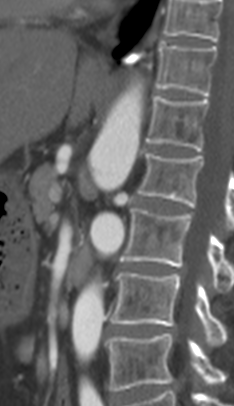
CT angiography of the abdomen, sagittal view.
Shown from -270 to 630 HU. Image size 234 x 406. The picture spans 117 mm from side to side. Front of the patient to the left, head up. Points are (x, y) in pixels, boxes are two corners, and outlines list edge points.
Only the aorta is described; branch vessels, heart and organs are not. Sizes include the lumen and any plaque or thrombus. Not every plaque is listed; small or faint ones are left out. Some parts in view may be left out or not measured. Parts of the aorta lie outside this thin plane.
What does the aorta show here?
Abdominal aorta outline (133, 86) (140, 87) (138, 89) (140, 122) (136, 152) (124, 179) (114, 188) (102, 188) (95, 180) (95, 169) (91, 165) (91, 151) (114, 106): not aneurysmal, dissected or narrowed, greatest width here about 21 mm.
Abdominal aorta outline (102, 214) (113, 214) (122, 224) (122, 240) (113, 252) (101, 252) (92, 239) (91, 226): not aneurysmal, dissected or narrowed, up to about 16 mm wide on this picture.
Abdominal aorta outline (89, 286) (99, 286) (98, 293) (102, 304) (103, 320) (95, 348) (89, 355) (80, 355) (72, 332) (74, 314) (76, 302): no aneurysm, dissection or stenosis, greatest width here about 14 mm.